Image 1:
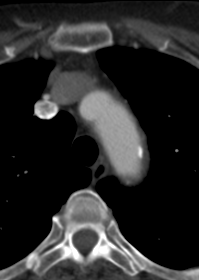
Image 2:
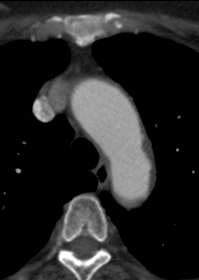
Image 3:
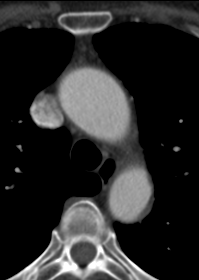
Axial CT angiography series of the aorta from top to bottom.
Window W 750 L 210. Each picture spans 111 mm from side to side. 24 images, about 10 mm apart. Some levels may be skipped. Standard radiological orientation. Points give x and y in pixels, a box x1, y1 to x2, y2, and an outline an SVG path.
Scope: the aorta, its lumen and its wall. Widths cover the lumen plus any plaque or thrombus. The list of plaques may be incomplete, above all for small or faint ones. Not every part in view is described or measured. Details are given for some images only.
Image 3. Ascending aorta x1=59 y1=68 x2=128 y2=140: not aneurysmal, dissected or narrowed, about 33 mm wide, cut at a slant. Descending aorta x1=109 y1=168 x2=153 y2=222: single lumen, without aneurysm or stenosis, about 25 mm wide, cut at a slant. Non-calcified plaque or thrombus: (x=144, y=213), along the left posterior wall.
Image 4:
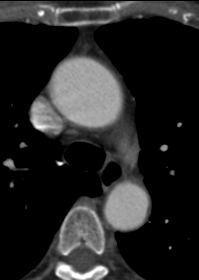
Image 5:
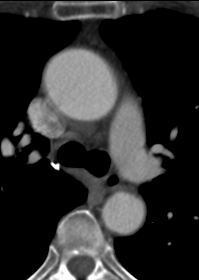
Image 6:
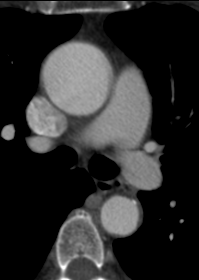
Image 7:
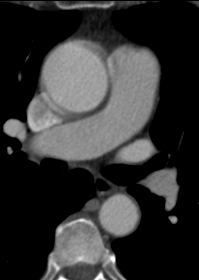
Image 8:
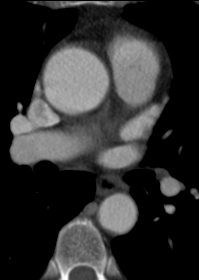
Image 8. Proximal ascending aorta x1=44 y1=48 x2=108 y2=113: borderline in width, below aneurysm size; no dissection or stenosis, about 36 mm across. Descending aorta x1=99 y1=194 x2=135 y2=231: single lumen, without aneurysm or stenosis, about 21 mm across.
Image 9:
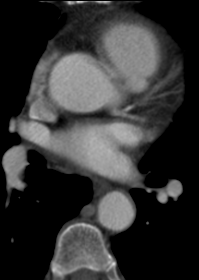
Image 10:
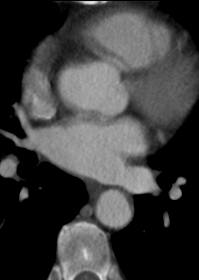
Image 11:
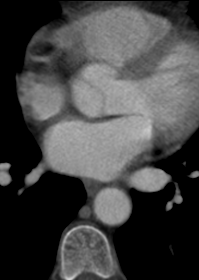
Image 11. Descending aorta x1=95 y1=188 x2=129 y2=223: no aneurysm, dissection or stenosis, measuring 21 by 20 mm.
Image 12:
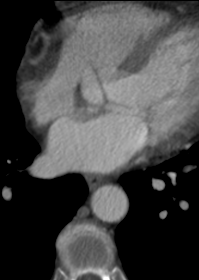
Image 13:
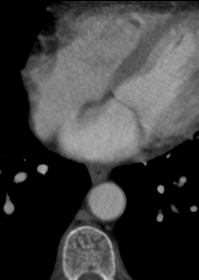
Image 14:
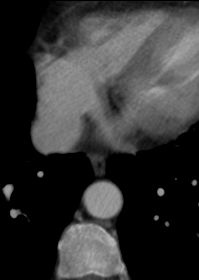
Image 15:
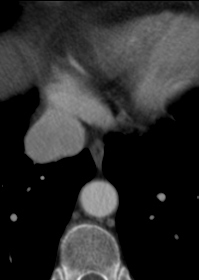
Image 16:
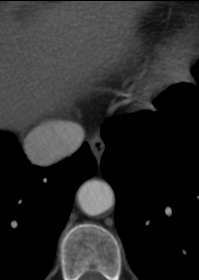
Image 14. Descending aorta x1=85 y1=183 x2=120 y2=217: single lumen, without aneurysm or stenosis, 20 x 20 mm.
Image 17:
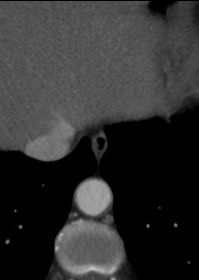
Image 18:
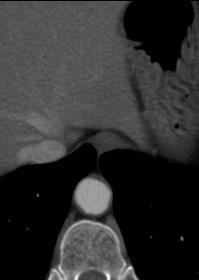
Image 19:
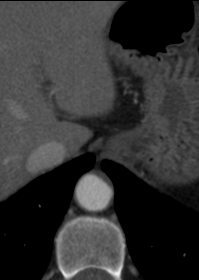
Image 19. Aorta x1=77 y1=173 x2=114 y2=210: single lumen, without aneurysm or stenosis, about 21 mm across. Non-calcified plaque or thrombus: (x=106, y=180), along the left anterior wall.
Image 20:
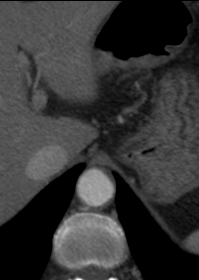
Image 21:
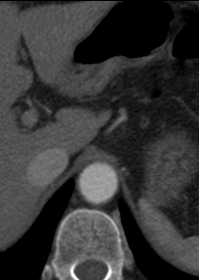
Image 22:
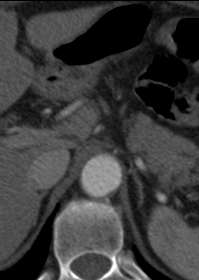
Image 22. Aorta x1=81 y1=156 x2=120 y2=196: not aneurysmal, dissected or narrowed, diameter about 23 mm.
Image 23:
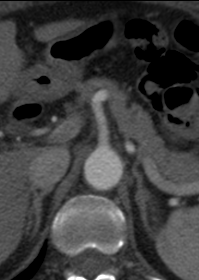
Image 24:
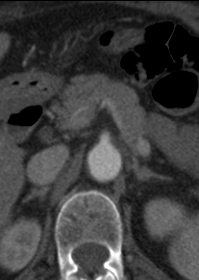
Image 24. Aorta x1=89 y1=144 x2=120 y2=180: single lumen, without aneurysm or stenosis, measuring 21 by 18 mm.
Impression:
Mild dilatation of the ascending aorta, seen from images 5 to 6. No dissection or stenosis on these images. Atherosclerosis, with calcified and non-calcified wall material.